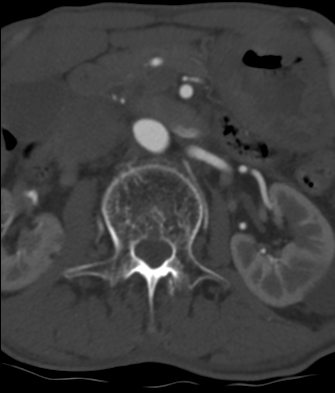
CT angiography of the abdomen, axial slice.
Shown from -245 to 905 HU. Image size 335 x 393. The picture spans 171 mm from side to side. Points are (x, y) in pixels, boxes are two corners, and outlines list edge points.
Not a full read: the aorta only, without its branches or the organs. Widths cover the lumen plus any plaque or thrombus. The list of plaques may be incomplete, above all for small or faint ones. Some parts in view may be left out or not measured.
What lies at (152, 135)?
Lumen of the abdominal aorta.
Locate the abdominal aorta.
(134, 119)-(168, 151).
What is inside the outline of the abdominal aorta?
Lumen: about 540 HU.
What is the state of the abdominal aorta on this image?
Not aneurysmal, dissected or narrowed.
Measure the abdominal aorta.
About 15 mm wide, cut at a slant.